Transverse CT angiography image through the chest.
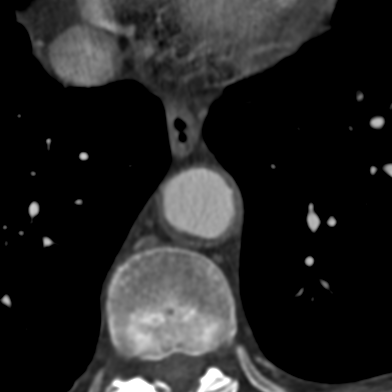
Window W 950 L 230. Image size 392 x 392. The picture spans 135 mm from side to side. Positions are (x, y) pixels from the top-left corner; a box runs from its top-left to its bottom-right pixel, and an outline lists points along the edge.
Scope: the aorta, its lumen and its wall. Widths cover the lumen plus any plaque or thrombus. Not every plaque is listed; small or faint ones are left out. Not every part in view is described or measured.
Findings:
Descending aorta outline (187, 166) (210, 166) (224, 172) (234, 182) (240, 196) (236, 222) (220, 241) (207, 247) (190, 247) (177, 241) (157, 212) (157, 196) (163, 182) (173, 172): no aneurysm, dissection or stenosis, measuring 29 by 28 mm. Lumen: outline (198, 168) (216, 174) (232, 200) (228, 224) (222, 232) (211, 237) (175, 226) (165, 212) (167, 186) (183, 172). Non-calcified wall material: outline (159, 193) (164, 194) (166, 218) (175, 227) (208, 238) (220, 233) (224, 237) (207, 247) (190, 247) (177, 241) (159, 218), along the right posterior wall; outline (235, 194) (240, 196) (240, 212) (236, 222) (230, 224) (232, 196), on the left side.
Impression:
No aneurysm, dissection or stenosis here. Atherosclerosis, with non-calcified plaque or thrombus.